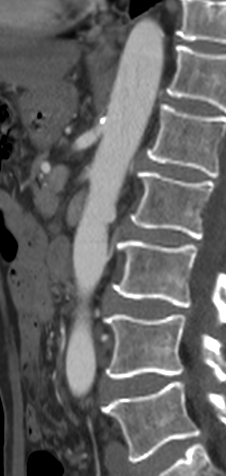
CT angiography of the abdomen, sagittal view.
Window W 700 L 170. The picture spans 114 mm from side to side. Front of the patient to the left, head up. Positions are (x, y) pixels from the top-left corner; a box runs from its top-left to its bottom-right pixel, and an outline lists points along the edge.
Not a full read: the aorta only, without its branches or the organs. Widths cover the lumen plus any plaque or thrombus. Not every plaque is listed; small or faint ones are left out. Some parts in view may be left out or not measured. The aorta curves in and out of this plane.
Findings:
Aorta from the diaphragm to the abdominal part outline (141, 22) (153, 23) (161, 33) (157, 86) (151, 109) (115, 194) (113, 220) (105, 224) (107, 259) (92, 288) (80, 290) (74, 266) (74, 244) (91, 192) (88, 172) (104, 137) (100, 119) (109, 110) (128, 39): single lumen, without aneurysm or stenosis, up to about 20 mm wide on this picture. Wall calcification: (103, 120).
Abdominal aorta (66, 324)-(93, 392): not aneurysmal, dissected or narrowed, up to about 14 mm wide on this picture.
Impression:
No aneurysm, dissection or stenosis here. Atherosclerosis, with calcified plaque.